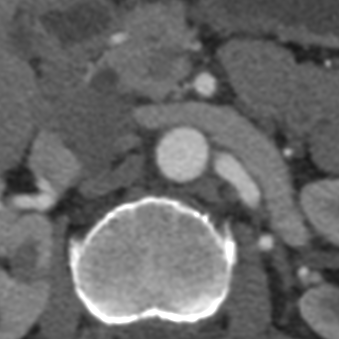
CT angiogram of the abdomen, axial slice.
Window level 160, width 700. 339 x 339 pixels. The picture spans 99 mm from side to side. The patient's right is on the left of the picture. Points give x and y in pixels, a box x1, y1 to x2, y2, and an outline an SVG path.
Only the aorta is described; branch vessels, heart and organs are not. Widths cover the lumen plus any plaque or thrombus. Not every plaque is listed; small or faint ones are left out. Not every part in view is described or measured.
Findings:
Abdominal aorta x1=158 y1=128 x2=206 y2=177: normal, 15 x 14 mm.
IMPRESSION
Normal aorta here.